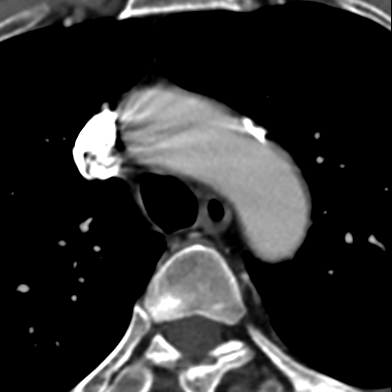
CT angiogram of the upper chest, axial slice.
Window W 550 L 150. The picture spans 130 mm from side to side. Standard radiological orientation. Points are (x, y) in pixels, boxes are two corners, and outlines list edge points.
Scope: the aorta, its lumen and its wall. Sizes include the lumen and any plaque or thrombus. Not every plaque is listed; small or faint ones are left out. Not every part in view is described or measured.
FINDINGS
Aortic arch outline (153, 89) (171, 91) (195, 101) (210, 101) (239, 114) (273, 140) (290, 159) (306, 189) (308, 214) (302, 230) (283, 253) (265, 255) (248, 238) (236, 203) (211, 184) (133, 157) (118, 144) (114, 126) (120, 110) (141, 91): no aneurysm, dissection or stenosis, seen along its length, about 25 mm in width. Wall calcification: (258, 133).
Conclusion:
No aneurysm, dissection or stenosis here. Atherosclerosis, with calcified plaque.